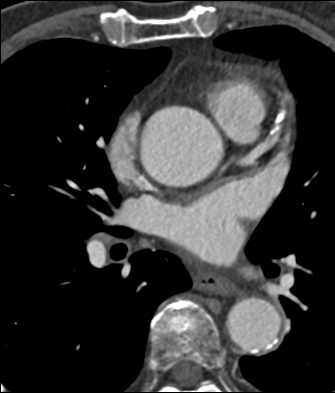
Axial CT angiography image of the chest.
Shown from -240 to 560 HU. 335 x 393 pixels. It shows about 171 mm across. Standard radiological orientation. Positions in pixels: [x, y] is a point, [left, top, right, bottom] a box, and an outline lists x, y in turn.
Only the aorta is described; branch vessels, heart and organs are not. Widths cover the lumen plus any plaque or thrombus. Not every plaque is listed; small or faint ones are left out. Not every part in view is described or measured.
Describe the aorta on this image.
Proximal ascending aorta [141, 107, 222, 185]: wider than usual, measuring 41 by 40 mm.
Descending thoracic aorta [229, 300, 279, 353]: single lumen, without aneurysm or stenosis, 29 x 26 mm. Wall calcification: [269, 346], on the left posterior side.